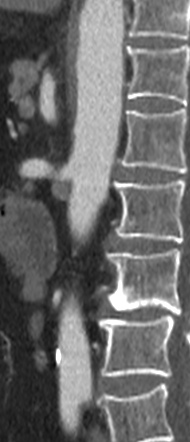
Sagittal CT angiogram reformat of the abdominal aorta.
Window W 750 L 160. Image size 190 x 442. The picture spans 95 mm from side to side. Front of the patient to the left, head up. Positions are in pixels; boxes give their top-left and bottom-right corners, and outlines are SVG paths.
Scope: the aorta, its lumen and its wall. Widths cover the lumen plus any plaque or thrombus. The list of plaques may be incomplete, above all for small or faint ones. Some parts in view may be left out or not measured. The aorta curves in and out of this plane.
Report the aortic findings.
Aorta from the descending thoracic part to the abdominal part x1=62 y1=0 x2=128 y2=232: single lumen, without aneurysm or stenosis, greatest width here about 22 mm. Non-calcified wall material: (x=124, y=3); (x=125, y=19).
Abdominal aorta x1=55 y1=306 x2=90 y2=405: no aneurysm, dissection or stenosis, greatest width here about 16 mm. Wall calcification: (x=58, y=356).